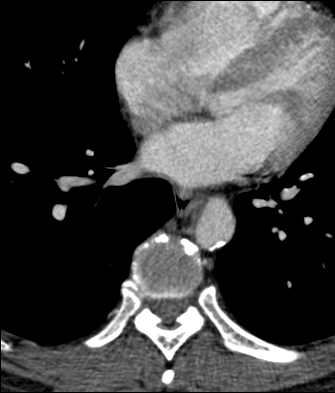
Axial CT angiogram image of the chest.
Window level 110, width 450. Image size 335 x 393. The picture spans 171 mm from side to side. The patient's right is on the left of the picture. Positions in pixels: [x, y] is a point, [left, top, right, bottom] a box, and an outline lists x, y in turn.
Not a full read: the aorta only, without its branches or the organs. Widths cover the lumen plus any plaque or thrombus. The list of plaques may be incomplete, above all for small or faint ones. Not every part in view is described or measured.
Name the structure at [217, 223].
Lumen of the descending thoracic aorta.
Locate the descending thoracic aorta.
[191, 200, 233, 249].
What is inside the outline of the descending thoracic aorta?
Lumen: [217, 223]. Non-calcified wall material: outline [204, 206, 206, 209, 201, 216, 201, 222, 193, 231, 191, 219, 195, 212], on the right anterior side, about 40 HU. Wall calcification: [219, 244], on the posterior side.
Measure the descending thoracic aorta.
25 x 22 mm.
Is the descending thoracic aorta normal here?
No aneurysm, dissection or stenosis.